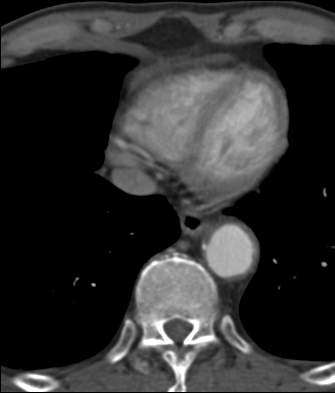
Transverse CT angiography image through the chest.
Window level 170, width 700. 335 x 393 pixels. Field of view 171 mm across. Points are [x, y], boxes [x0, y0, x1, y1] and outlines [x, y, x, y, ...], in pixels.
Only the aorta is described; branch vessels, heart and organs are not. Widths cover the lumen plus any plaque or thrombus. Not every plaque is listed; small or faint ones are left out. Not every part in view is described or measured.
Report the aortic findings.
[{"segment": "descending thoracic aorta", "location": "[207, 225, 256, 275]", "finding": "no aneurysm, dissection or stenosis", "size": "measuring 26 by 24 mm"}]